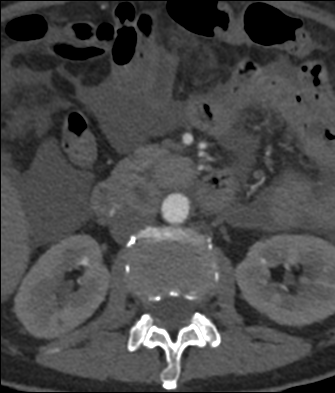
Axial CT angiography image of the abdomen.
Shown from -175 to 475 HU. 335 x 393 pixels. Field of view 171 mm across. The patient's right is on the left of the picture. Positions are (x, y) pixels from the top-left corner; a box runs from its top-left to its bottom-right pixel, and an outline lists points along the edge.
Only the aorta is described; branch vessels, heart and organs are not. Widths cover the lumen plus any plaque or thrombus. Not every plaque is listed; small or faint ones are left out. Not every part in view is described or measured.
FINDINGS
Abdominal aorta (162, 194)-(188, 222): normal, about 15 mm across. Lumen: about 280 HU.
Conclusion:
Normal aorta here.